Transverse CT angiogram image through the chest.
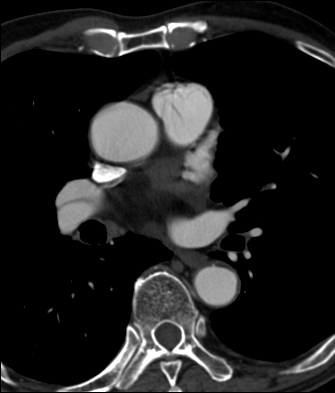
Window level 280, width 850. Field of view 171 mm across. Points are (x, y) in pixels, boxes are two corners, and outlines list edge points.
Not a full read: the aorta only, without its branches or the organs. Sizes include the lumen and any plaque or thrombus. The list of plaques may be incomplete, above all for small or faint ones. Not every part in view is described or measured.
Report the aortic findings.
Proximal ascending aorta: outline (115, 101) (129, 101) (144, 106) (158, 120) (158, 144) (142, 159) (110, 161) (103, 158) (93, 147) (93, 119) (107, 105)
- finding: no aneurysm, dissection or stenosis
- size: about 34 mm across
- contrast-filled lumen: near 390 HU
Descending thoracic aorta: outline (209, 263) (226, 265) (236, 275) (236, 296) (230, 304) (222, 308) (205, 307) (197, 301) (193, 293) (194, 275) (201, 267)
- finding: single lumen, without aneurysm or stenosis
- size: about 24 mm across
- contrast-filled lumen: (216, 285), near 390 HU